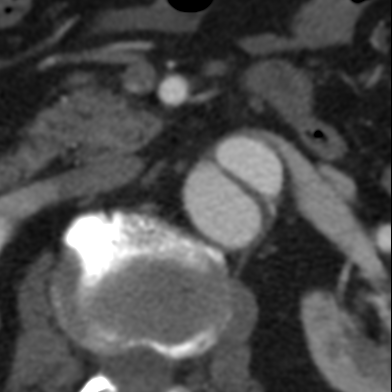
Transverse CT angiogram image through the abdomen.
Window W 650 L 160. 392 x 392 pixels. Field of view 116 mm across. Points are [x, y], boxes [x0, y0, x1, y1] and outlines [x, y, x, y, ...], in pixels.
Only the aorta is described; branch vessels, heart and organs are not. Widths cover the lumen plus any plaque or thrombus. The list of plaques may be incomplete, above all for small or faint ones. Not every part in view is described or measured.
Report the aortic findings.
Abdominal aorta: [185, 139, 280, 247]
- finding: dissected, with a true and a false lumen
- size: 32 x 27 mm
- true lumen: outline [229, 139, 259, 141, 275, 155, 280, 162, 280, 187, 275, 194, 261, 192, 219, 164, 217, 151], along the left anterior wall, about 270 HU
- false lumen: outline [209, 166, 257, 207, 259, 226, 238, 247, 204, 233, 185, 205, 190, 176], on the right posterior side, about 250 HU
- non-calcified wall material: [211, 160], on the right anterior side; outline [221, 167, 261, 193, 276, 197, 273, 204, 266, 205, 270, 219, 264, 225, 254, 201, 219, 173], on the left side